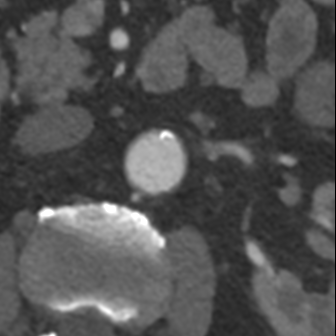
Axial CT angiogram image of the abdomen.
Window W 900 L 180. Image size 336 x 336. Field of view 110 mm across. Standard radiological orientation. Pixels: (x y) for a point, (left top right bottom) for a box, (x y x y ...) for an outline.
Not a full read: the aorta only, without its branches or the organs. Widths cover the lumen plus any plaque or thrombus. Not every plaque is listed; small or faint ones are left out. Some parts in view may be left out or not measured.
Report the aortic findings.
[{"segment": "abdominal aorta", "location": "(129 129 181 190)", "finding": "no aneurysm, dissection or stenosis", "size": "20 x 17 mm", "lumen": "near 350 HU", "calcified plaque": "(164 134), along the anterior wall"}]